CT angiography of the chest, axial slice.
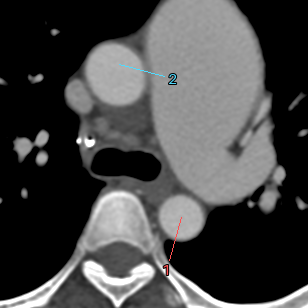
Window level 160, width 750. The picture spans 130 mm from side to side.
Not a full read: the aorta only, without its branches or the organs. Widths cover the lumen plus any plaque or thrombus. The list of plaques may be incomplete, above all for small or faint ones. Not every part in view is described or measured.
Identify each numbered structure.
1. Lumen of the descending thoracic aorta.
2. Lumen of the ascending aorta.
Normal aorta here.